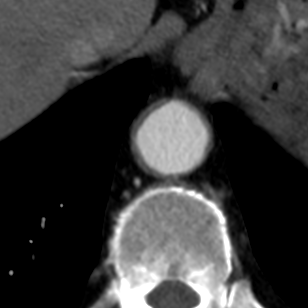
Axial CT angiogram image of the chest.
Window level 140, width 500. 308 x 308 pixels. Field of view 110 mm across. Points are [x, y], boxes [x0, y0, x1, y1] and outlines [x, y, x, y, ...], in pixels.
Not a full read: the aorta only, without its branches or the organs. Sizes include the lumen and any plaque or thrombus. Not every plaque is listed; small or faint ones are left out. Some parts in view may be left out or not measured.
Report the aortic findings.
Descending thoracic aorta outline [161, 102, 182, 102, 212, 127, 212, 146, 187, 171, 151, 174, 132, 155, 130, 136, 134, 121, 142, 111]: single lumen, without aneurysm or stenosis, about 28 mm across. Patent lumen: about 260 HU. Non-calcified plaque or thrombus: [137, 156], on the right posterior side; [141, 117], on the right anterior side.